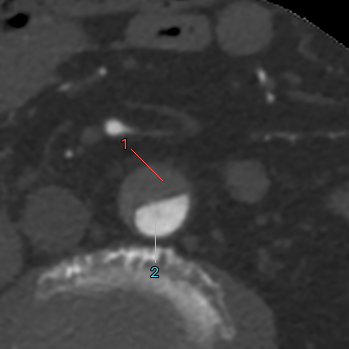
Transverse CT angiogram image through the abdomen.
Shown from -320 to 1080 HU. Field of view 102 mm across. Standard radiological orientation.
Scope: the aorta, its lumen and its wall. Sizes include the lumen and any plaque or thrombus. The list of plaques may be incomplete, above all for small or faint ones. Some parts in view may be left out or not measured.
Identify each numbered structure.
1. False lumen of the abdominal aorta.
2. True lumen of the abdominal aorta.
Dissection of the abdominal aorta.